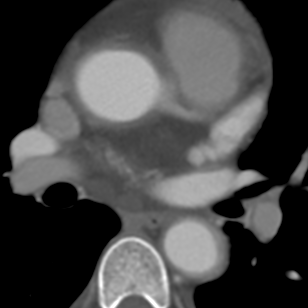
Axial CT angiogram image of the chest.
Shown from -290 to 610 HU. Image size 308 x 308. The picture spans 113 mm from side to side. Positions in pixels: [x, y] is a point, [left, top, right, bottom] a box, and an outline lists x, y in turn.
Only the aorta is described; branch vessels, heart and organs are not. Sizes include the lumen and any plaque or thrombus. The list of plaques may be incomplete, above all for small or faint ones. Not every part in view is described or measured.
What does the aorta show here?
Ascending aorta: outline [102, 52, 137, 53, 152, 66, 160, 80, 161, 93, 141, 107, 134, 118, 112, 120, 99, 116, 80, 97, 77, 87, 80, 69, 88, 59]
- finding: no aneurysm, dissection or stenosis
- size: measuring 30 by 25 mm
Descending aorta: outline [181, 221, 201, 223, 216, 242, 216, 262, 208, 270, 183, 270, 166, 255, 164, 238]
- finding: single lumen, without aneurysm or stenosis
- size: 21 x 18 mm